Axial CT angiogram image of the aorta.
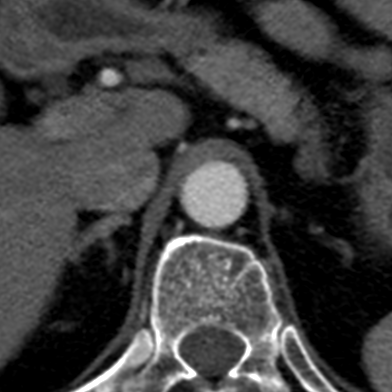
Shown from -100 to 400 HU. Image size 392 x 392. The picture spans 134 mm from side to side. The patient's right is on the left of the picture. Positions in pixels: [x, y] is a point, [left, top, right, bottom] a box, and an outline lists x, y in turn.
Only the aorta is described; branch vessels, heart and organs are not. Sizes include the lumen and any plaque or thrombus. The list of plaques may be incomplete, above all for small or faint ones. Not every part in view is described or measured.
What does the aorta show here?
Aorta outline [206, 164, 229, 164, 244, 185, 244, 204, 240, 212, 222, 224, 196, 220, 184, 200, 188, 178]: single lumen, without aneurysm or stenosis, 22 x 21 mm. Contrast-filled lumen: near 240 HU.